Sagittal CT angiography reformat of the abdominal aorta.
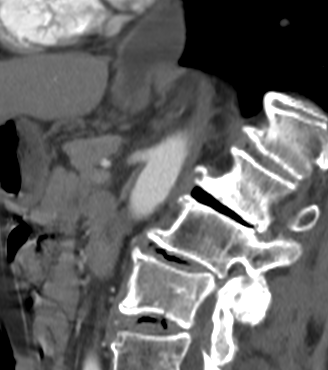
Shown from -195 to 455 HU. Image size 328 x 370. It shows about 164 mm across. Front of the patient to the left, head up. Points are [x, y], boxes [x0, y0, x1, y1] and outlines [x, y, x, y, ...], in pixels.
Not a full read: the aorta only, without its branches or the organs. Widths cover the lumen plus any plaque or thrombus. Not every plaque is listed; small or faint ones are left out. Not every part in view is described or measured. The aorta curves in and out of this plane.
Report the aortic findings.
Abdominal aorta outline [172, 135, 184, 135, 187, 153, 168, 193, 169, 197, 163, 201, 161, 207, 145, 217, 134, 217, 129, 209, 131, 191, 146, 164, 146, 159, 160, 143]: single lumen, without aneurysm or stenosis, cut off-center by this plane.